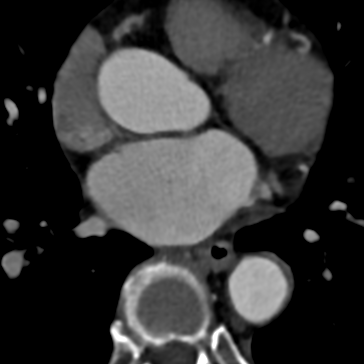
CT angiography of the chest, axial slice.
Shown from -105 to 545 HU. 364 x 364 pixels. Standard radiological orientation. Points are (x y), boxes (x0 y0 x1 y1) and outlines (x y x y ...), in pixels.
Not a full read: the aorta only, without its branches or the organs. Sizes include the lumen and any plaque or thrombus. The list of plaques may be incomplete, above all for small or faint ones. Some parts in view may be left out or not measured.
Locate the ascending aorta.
Outline (139 49 163 58 202 91 208 109 197 124 189 128 143 132 120 124 106 110 100 96 102 67 119 52 137 52).
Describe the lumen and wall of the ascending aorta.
Contrast-filled lumen: about 300 HU.
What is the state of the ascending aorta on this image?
No aneurysm, dissection or stenosis.
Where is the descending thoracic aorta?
Outline (246 258 264 258 272 262 286 282 286 293 269 317 248 319 235 308 231 298 229 280).
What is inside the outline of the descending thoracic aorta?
Contrast-filled lumen: near 330 HU.
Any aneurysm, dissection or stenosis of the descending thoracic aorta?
No aneurysm, dissection or stenosis.